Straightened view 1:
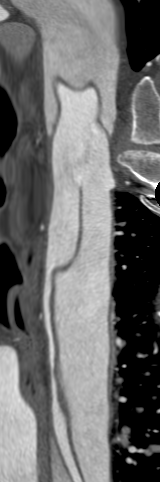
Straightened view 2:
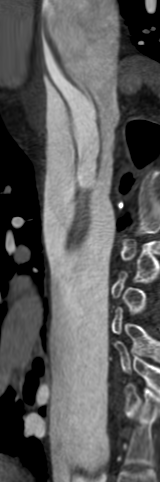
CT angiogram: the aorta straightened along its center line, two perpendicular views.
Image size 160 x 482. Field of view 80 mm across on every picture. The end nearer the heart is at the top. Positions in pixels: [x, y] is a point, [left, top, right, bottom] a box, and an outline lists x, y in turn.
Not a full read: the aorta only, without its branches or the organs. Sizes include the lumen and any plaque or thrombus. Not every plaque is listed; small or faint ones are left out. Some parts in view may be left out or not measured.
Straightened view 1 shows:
[{"segment": "aorta from the ascending part to the descending thoracic part", "location": "outline [44, 0, 111, 0, 116, 17, 116, 115, 108, 142, 116, 183, 109, 190, 115, 233, 108, 309, 113, 324, 108, 377, 110, 481, 51, 481, 51, 375, 42, 318, 53, 190, 51, 147, 43, 107, 42, 36, 36, 18, 24, 12]", "finding": "dissected, with a true and a false lumen", "size": "up to about 38 mm wide on this picture", "true lumen": "[75, 144]", "false lumen": "outline [52, 442, 56, 446, 57, 454, 62, 462, 61, 466, 70, 481, 52, 481, 50, 451]; outline [44, 0, 111, 0, 116, 17, 119, 63, 116, 115, 107, 146, 96, 124, 101, 115, 101, 92, 91, 81, 85, 89, 78, 89, 56, 76, 58, 114, 53, 132, 47, 134, 43, 107, 42, 36, 36, 18, 26, 13]; outline [92, 171, 101, 175, 105, 171, 115, 180, 109, 190, 115, 233, 108, 309, 113, 324, 112, 360, 107, 368, 110, 481, 85, 481, 77, 461, 63, 401, 60, 338, 54, 322, 52, 280, 81, 245, 80, 192]"}]
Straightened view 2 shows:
[{"segment": "aorta from the ascending part to the descending thoracic part", "location": "outline [41, 0, 113, 0, 119, 17, 115, 89, 119, 120, 114, 130, 109, 193, 115, 235, 108, 275, 110, 358, 106, 481, 53, 481, 52, 476, 47, 403, 52, 374, 49, 347, 51, 274, 42, 230, 46, 96, 40, 34]", "finding": "dissection", "size": "greatest width here about 38 mm", "true lumen": "[86, 136]", "false lumen": "[80, 305], near 480 HU"}]
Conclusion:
Dissection of the ascending aorta, aortic arch and descending thoracic aorta. Stanford type A dissection, since it involves the ascending aorta.